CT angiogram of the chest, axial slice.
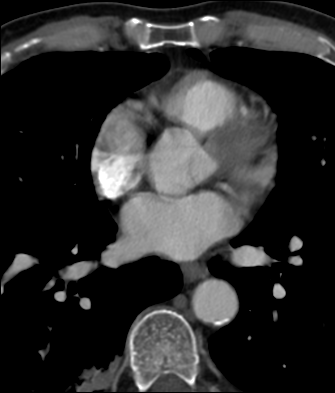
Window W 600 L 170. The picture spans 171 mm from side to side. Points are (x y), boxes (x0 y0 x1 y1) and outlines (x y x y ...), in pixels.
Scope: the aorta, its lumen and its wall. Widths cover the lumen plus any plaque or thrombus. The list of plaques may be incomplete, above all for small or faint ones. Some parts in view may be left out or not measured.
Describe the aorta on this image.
Descending thoracic aorta (193 279 236 326): single lumen, without aneurysm or stenosis, measuring 24 by 22 mm. Calcified plaque: (218 323), along the left posterior wall.